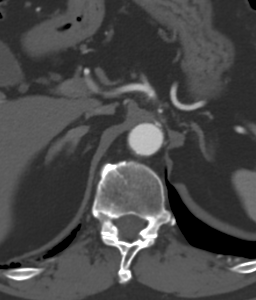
Transverse CT angiography image through the aorta.
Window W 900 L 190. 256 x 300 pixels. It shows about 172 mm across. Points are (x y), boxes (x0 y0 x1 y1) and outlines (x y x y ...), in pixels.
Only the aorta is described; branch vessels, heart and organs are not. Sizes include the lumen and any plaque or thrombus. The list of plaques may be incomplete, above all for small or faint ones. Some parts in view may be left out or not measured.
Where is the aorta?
Outline (154 121 158 121 161 124 162 142 160 146 153 154 146 157 140 157 133 154 126 143 126 137 129 130 137 124 151 123).
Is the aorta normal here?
Single lumen, without aneurysm or stenosis.
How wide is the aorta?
Measuring 27 by 23 mm.
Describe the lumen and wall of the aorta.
Contrast-filled lumen: near 410 HU.